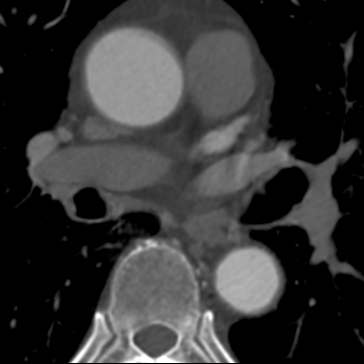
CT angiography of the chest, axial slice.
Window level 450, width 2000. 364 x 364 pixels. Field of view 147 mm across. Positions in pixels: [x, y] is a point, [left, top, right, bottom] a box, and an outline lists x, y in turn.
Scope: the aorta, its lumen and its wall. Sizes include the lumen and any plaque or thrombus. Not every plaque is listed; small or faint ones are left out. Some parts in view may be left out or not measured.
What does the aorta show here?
Ascending aorta: [86, 28, 182, 124]
- finding: mild dilatation
- size: diameter about 40 mm
- contrast-filled lumen: near 640 HU
Descending aorta: [216, 248, 279, 312]
- finding: no aneurysm, dissection or stenosis
- size: about 26 mm across